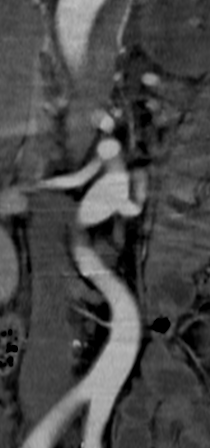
CT angiogram of the abdomen, coronal view.
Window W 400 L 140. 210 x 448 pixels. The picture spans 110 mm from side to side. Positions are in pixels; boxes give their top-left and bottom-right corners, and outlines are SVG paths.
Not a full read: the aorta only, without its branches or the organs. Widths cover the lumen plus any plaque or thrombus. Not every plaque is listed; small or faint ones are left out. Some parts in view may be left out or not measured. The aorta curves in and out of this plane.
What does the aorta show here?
[{"segment": "descending aorta", "location": "x1=57 y1=0 x2=104 y2=65", "finding": "single lumen, without aneurysm or stenosis", "size": "cut off-center by this plane"},
{"segment": "abdominal aorta", "location": "x1=79 y1=162 x2=129 y2=223", "finding": "single lumen, without aneurysm or stenosis", "size": "greatest width here about 18 mm"},
{"segment": "abdominal aorta", "location": "outline M76 247L91 250L102 267L123 286L135 306L139 323L133 362L112 403H90L89 398L76 403H61L93 369L112 331L109 329L112 305L94 278L80 267Z", "finding": "not aneurysmal, dissected or narrowed", "size": "greatest width here about 17 mm"}]